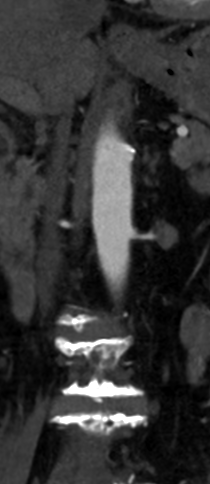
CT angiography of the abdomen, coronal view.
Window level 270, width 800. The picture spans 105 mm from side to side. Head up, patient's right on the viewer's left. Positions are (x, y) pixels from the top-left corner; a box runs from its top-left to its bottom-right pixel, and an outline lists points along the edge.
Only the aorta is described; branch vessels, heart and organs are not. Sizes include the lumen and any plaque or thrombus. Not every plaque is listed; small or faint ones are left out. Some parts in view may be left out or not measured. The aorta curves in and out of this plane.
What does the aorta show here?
Abdominal aorta outline (107, 126) (112, 126) (115, 134) (135, 151) (130, 163) (130, 224) (134, 235) (127, 242) (127, 260) (120, 281) (112, 281) (104, 270) (92, 222) (95, 147) (102, 128): not aneurysmal, dissected or narrowed, greatest width here about 20 mm. Calcified plaque: (132, 150).